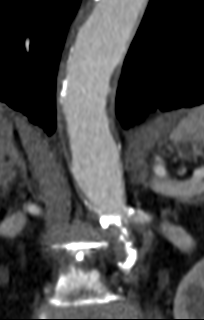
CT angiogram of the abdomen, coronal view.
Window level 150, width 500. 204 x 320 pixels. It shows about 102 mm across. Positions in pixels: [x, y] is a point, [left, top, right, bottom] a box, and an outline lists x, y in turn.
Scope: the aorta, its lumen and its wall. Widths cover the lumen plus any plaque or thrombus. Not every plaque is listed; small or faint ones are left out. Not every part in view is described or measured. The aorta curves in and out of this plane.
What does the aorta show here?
Aorta from the descending thoracic part to the abdominal part outline [92, 0, 147, 0, 144, 11, 137, 13, 140, 21, 122, 56, 112, 97, 122, 198, 129, 206, 125, 227, 137, 258, 129, 269, 118, 264, 123, 245, 116, 229, 103, 227, 79, 196, 59, 132, 59, 65, 72, 31, 94, 11]: mild dilatation near the diaphragm and in the abdominal part, up to about 29 mm wide on this picture. Lumen: outline [96, 0, 144, 0, 129, 39, 122, 46, 125, 50, 122, 59, 109, 75, 109, 91, 105, 95, 105, 116, 121, 173, 122, 201, 119, 204, 122, 212, 115, 214, 98, 214, 74, 177, 71, 141, 62, 107, 68, 84, 68, 64, 79, 30, 94, 11]. Non-calcified wall material: outline [58, 105, 65, 114, 69, 145, 64, 143, 63, 135, 59, 131, 60, 113, 56, 108]; outline [76, 29, 78, 32, 74, 45, 70, 48, 67, 74, 65, 77, 60, 77, 63, 71, 59, 65, 63, 62, 66, 45, 71, 39, 70, 35]; outline [118, 63, 121, 67, 117, 73, 112, 97, 113, 131, 116, 134, 113, 137, 110, 134, 109, 119, 105, 108, 106, 95, 110, 91, 110, 75]. Wall calcification: [63, 93]; [103, 222].